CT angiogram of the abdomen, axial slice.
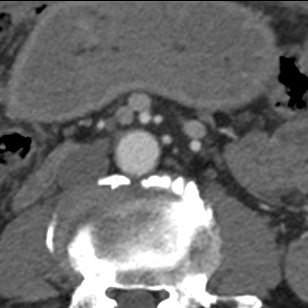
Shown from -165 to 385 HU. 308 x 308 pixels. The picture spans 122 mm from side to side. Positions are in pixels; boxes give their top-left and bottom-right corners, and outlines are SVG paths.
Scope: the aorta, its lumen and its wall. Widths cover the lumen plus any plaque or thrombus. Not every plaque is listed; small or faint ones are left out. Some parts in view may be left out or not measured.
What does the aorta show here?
[{"segment": "abdominal aorta", "location": "outline M132 129L148 131L158 141V161L142 174L123 170L115 157L116 141Z", "finding": "not aneurysmal, dissected or narrowed", "size": "diameter about 18 mm"}]